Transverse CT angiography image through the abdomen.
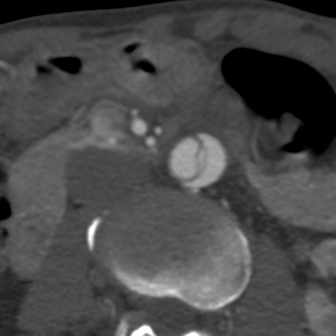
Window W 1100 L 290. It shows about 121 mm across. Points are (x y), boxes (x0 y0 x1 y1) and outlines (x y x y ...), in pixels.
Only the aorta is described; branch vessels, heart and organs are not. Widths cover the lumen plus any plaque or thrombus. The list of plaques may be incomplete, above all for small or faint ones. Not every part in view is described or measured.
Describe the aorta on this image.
Abdominal aorta (169 134 226 189): dissected, with a true and a false lumen, 21 x 19 mm. True lumen: outline (187 137 200 144 202 167 194 179 181 180 171 171 169 159 171 151), on the right side, about 430 HU. False lumen: outline (201 134 214 137 220 143 226 164 215 181 192 189 184 182 194 180 203 168), along the left wall, about 430 HU.